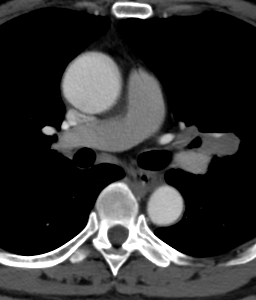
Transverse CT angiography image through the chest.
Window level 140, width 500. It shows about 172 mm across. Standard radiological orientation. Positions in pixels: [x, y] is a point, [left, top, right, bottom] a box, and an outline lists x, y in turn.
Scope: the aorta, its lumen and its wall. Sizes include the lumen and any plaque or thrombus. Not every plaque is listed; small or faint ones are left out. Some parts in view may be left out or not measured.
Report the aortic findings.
Ascending aorta: [63, 53, 119, 112]
- finding: slightly wide (borderline), with no dissection or stenosis
- size: about 39 mm across
Descending aorta: [148, 186, 184, 224]
- finding: no aneurysm, dissection or stenosis
- size: 26 x 24 mm